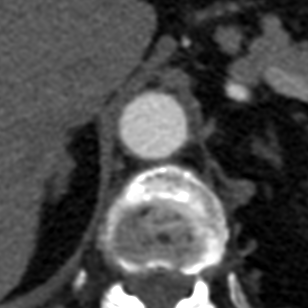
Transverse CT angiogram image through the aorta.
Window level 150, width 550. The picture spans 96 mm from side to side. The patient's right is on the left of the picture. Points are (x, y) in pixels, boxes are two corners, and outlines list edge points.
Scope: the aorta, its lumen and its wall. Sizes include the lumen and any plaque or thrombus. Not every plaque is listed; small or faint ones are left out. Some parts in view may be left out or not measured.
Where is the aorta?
(122, 95)-(185, 157).
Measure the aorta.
Measuring 20 by 20 mm.
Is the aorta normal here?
Single lumen, without aneurysm or stenosis.
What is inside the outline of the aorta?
Contrast-filled lumen: near 270 HU.